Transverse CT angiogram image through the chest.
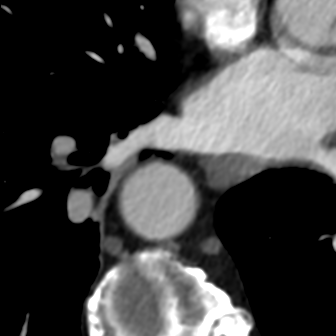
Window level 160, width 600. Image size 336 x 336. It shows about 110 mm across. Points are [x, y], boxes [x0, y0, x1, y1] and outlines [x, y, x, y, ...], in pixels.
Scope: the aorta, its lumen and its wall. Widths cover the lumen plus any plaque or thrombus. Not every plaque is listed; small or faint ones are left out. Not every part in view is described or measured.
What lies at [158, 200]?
Contrast-filled lumen of the descending thoracic aorta.
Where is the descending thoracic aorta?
[120, 163, 195, 237].
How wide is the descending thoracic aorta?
25 x 25 mm.
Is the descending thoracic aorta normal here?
Not aneurysmal, dissected or narrowed.
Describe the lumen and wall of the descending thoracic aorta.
Contrast-filled lumen: near 240 HU.